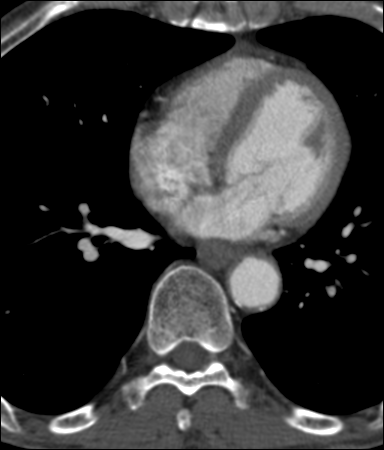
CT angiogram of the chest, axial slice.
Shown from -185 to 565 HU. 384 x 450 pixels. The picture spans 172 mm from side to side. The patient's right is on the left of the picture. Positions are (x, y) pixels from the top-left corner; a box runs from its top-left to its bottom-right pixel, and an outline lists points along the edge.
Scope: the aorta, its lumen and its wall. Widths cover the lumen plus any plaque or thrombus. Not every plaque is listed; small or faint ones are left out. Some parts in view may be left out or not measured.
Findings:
Descending aorta (227, 254)-(281, 312): not aneurysmal, dissected or narrowed, measuring 27 by 25 mm. Patent lumen: (254, 282), about 360 HU. Non-calcified plaque or thrombus: (236, 263), on the right anterior side; (247, 309), on the posterior side.
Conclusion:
No aneurysm, dissection or stenosis here. Atherosclerosis, with non-calcified plaque or thrombus.